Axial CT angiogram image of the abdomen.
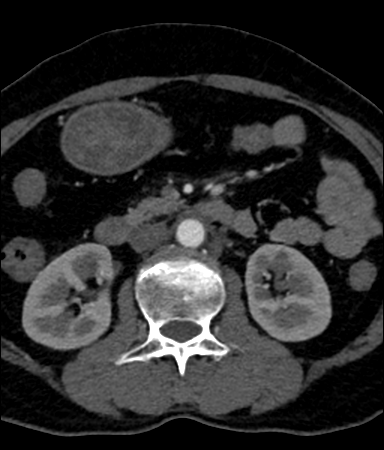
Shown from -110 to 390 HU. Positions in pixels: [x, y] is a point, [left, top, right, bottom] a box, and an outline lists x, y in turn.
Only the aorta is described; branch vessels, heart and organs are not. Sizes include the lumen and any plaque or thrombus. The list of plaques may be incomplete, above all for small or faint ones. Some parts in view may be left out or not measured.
Aorta:
Abdominal aorta [176, 219, 204, 246]: not aneurysmal, dissected or narrowed.
Impression:
No aneurysm, dissection or stenosis here.